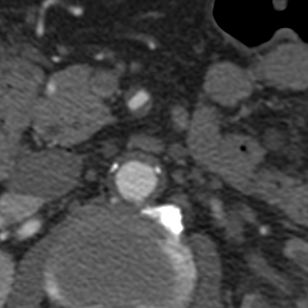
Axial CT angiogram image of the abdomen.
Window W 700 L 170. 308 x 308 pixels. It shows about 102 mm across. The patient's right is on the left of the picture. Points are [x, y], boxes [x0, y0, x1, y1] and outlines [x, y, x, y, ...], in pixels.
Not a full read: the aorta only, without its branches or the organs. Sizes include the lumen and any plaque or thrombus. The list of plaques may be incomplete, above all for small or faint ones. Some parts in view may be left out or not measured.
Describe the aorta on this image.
Abdominal aorta [117, 163, 156, 198]: not aneurysmal, dissected or narrowed, measuring 14 by 12 mm. Patent lumen: near 280 HU.